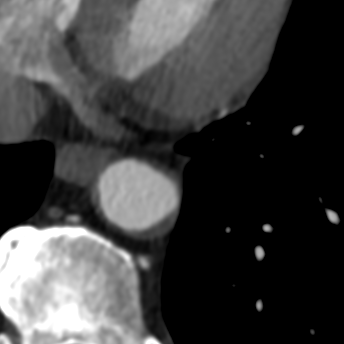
CT angiogram of the chest, axial slice.
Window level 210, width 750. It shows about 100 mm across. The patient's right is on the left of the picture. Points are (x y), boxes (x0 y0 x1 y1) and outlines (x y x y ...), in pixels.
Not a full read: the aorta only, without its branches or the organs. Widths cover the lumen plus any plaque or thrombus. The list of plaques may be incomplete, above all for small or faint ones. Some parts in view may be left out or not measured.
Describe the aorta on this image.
Descending thoracic aorta (99 160 181 239): single lumen, without aneurysm or stenosis, short axis about 21 mm (oblique cut). Non-calcified plaque or thrombus: outline (174 209 178 216 167 232 150 239 132 235 133 231 157 224), on the left posterior side, about 30 HU.